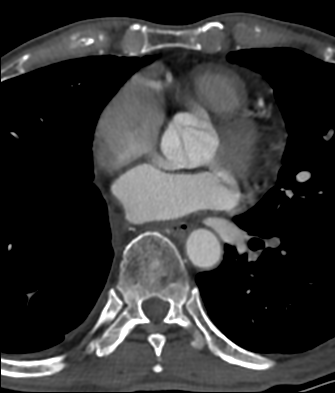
Transverse CT angiogram image through the chest.
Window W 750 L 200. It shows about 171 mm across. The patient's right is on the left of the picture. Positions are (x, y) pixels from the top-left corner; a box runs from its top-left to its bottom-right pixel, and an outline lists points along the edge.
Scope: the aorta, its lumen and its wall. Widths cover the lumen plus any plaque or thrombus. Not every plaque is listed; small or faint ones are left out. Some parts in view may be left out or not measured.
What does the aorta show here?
Descending thoracic aorta outline (195, 229) (210, 231) (219, 242) (218, 261) (208, 268) (195, 265) (186, 253) (186, 241): not aneurysmal, dissected or narrowed, measuring 21 by 18 mm.